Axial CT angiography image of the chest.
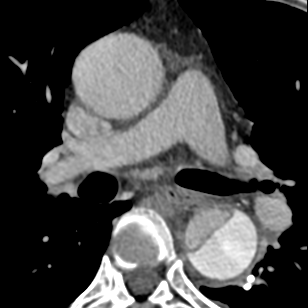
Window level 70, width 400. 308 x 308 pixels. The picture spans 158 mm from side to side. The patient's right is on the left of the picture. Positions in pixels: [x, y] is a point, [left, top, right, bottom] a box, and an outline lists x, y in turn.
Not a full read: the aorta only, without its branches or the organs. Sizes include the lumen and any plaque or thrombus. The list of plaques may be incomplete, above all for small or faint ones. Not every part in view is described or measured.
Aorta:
Ascending aorta outline [118, 34, 133, 35, 147, 42, 161, 63, 161, 78, 153, 97, 137, 114, 124, 118, 99, 114, 83, 102, 77, 93, 73, 78, 75, 62, 87, 47, 105, 36]: mild dilatation, about 44 mm across.
Descending aorta outline [210, 209, 218, 209, 227, 213, 240, 211, 255, 227, 255, 253, 250, 263, 234, 277, 211, 278, 205, 276, 189, 260, 188, 247, 185, 243, 185, 233, 189, 223, 201, 211]: dissection, with two lumens, diameter about 37 mm. True lumen: outline [210, 209, 217, 209, 222, 213, 226, 211, 228, 216, 223, 220, 225, 222, 216, 231, 211, 229, 205, 236, 202, 236, 199, 239, 201, 242, 195, 247, 189, 248, 185, 243, 185, 233, 189, 223, 197, 215, 201, 217, 202, 211], along the right anterior wall, about 130 HU. False lumen: [229, 251], along the left posterior wall, about 200 HU.
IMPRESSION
Mild dilatation of the ascending aorta. Dissection of the descending aorta. The ascending aorta is spared here and on the rest of the scan: Stanford type B.